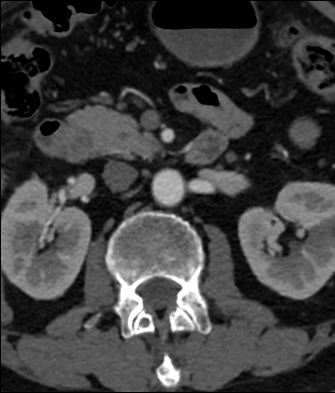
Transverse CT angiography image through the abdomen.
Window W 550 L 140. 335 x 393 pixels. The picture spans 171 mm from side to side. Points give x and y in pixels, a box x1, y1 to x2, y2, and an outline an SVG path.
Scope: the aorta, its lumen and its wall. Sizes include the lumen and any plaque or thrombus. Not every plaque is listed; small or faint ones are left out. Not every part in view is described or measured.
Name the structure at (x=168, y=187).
Contrast-filled lumen of the abdominal aorta.
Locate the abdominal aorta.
x1=155 y1=172 x2=181 y2=202.
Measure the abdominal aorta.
16 x 14 mm.
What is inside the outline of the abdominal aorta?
Contrast-filled lumen: about 240 HU.
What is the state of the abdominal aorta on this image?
No aneurysm, dissection or stenosis.